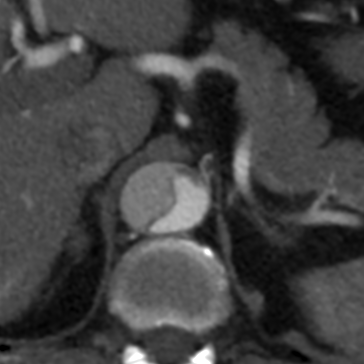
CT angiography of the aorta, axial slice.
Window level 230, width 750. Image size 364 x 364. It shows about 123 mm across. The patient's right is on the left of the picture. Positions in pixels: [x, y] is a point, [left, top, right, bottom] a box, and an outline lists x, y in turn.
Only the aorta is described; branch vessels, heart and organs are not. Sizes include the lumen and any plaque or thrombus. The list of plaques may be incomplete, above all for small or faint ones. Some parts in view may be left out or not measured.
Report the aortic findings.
[{"segment": "aorta", "location": "[124, 164, 211, 232]", "finding": "dissection, with two lumens", "size": "measuring 30 by 23 mm", "true lumen": "outline [174, 173, 207, 188, 207, 209, 196, 224, 185, 230, 151, 232, 152, 224, 174, 208], along the left posterior wall", "false lumen": "outline [154, 164, 183, 164, 185, 170, 171, 172, 173, 208, 163, 216, 151, 214, 144, 224, 136, 226, 124, 210, 124, 190, 141, 169], on the right side, about 210 HU", "non-calcified plaque or thrombus": "outline [187, 166, 198, 169, 207, 183, 200, 184, 186, 176], on the left anterior side, about 100 HU"}]